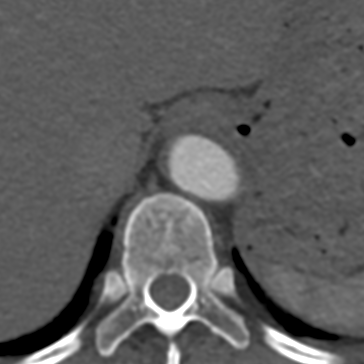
Axial CT angiogram image of the chest.
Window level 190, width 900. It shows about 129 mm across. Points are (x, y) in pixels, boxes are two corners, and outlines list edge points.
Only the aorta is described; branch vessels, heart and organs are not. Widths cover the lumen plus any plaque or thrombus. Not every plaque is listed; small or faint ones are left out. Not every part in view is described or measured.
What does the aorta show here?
Descending thoracic aorta: (159, 136)-(235, 197)
- finding: no aneurysm, dissection or stenosis
- size: short axis about 20 mm (oblique cut)
- contrast-filled lumen: about 340 HU
- non-calcified plaque or thrombus: outline (168, 144) (172, 147) (169, 172) (165, 174) (159, 165) (159, 157), on the right side